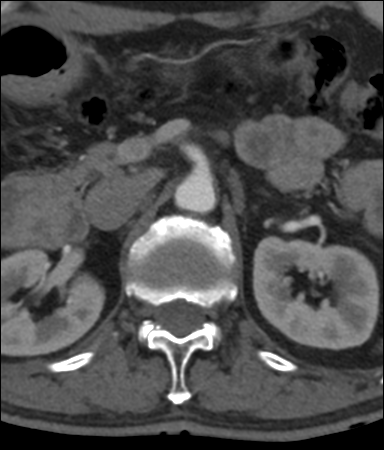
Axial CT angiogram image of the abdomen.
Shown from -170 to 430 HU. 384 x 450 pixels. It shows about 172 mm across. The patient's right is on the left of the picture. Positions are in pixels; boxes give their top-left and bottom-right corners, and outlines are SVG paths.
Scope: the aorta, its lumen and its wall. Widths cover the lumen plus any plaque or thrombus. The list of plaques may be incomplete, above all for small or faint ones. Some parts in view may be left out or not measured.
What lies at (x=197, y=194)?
Lumen of the abdominal aorta.
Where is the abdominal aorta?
x1=177 y1=176 x2=213 y2=210.
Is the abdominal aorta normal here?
Single lumen, without aneurysm or stenosis.
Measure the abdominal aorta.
Diameter about 16 mm.
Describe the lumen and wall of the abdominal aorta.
Lumen: near 260 HU.